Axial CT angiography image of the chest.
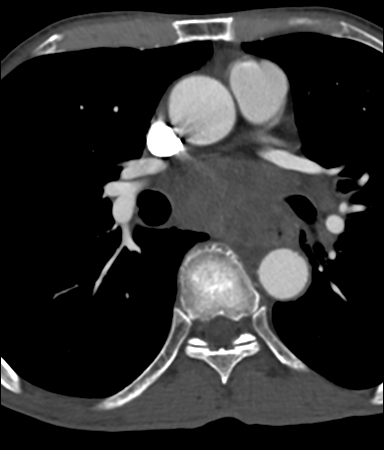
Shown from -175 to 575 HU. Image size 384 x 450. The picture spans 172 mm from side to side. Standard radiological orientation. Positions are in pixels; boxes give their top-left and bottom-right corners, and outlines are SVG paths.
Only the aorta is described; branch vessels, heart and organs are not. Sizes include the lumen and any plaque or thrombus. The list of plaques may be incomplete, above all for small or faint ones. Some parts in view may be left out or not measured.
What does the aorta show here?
Proximal ascending aorta: outline M194 75L218 81L233 101L234 121L231 128L218 140L202 141L170 118V96L173 88L181 80Z
- finding: single lumen, without aneurysm or stenosis
- size: measuring 32 by 27 mm
Descending thoracic aorta: outline M276 249H290L296 252L311 270V278L306 289L295 297L273 296L261 284L260 265L263 259Z
- finding: single lumen, without aneurysm or stenosis
- size: about 23 mm across